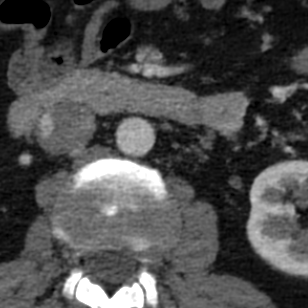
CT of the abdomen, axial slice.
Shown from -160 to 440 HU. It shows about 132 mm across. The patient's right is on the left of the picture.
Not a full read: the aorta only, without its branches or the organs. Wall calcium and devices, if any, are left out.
In view: abdominal aorta.
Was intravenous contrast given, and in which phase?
This is an arterial-phase CT angiogram. The aortic blood measures about 230 HU.
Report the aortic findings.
Normal aorta.